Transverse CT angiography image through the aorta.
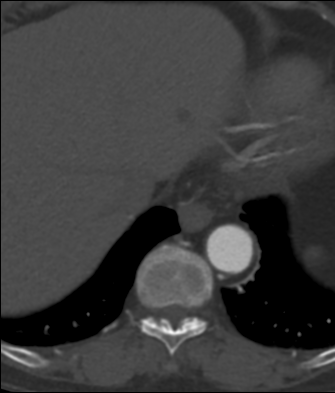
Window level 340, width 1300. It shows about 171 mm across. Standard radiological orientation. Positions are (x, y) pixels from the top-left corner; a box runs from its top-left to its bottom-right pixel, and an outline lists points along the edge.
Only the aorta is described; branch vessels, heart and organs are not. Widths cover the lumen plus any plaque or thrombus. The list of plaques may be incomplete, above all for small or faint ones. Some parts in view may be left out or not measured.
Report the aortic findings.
Aorta (207, 225)-(252, 273): not aneurysmal, dissected or narrowed, about 24 mm across.